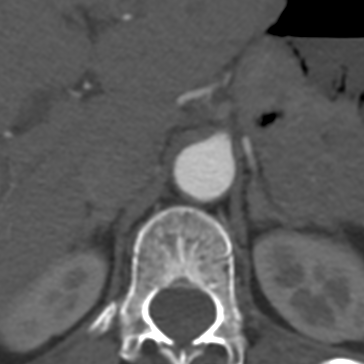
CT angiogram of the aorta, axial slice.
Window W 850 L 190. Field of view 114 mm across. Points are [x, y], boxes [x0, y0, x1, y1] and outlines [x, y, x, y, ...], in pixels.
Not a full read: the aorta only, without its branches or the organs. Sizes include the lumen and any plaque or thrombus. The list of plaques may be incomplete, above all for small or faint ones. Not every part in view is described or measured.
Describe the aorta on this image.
[{"segment": "aorta", "location": "outline [207, 139, 222, 139, 231, 145, 233, 176, 220, 196, 201, 200, 179, 187, 174, 178, 174, 163, 186, 147]", "finding": "not aneurysmal, dissected or narrowed", "size": "diameter about 19 mm"}]